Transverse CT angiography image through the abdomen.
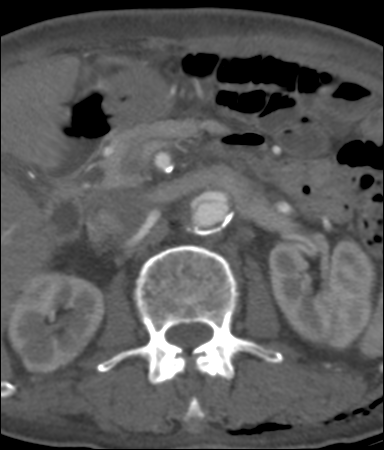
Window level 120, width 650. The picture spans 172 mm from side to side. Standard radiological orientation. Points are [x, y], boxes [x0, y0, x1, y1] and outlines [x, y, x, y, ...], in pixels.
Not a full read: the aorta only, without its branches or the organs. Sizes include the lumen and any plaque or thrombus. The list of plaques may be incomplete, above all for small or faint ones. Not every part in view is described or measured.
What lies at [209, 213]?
Lumen of the abdominal aorta.
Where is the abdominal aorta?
[182, 192, 233, 234].
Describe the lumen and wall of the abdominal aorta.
Lumen: [209, 213], along the left anterior wall, 45% of the cross-section. Wall thickening: outline [194, 195, 197, 195, 192, 202, 197, 206, 194, 222, 188, 221, 183, 224, 183, 204], on the right side. Wall calcification: [227, 219], on the left posterior side.
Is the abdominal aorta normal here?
Non-enhancing wall thickening beside the lumen.
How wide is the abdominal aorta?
23 x 19 mm.